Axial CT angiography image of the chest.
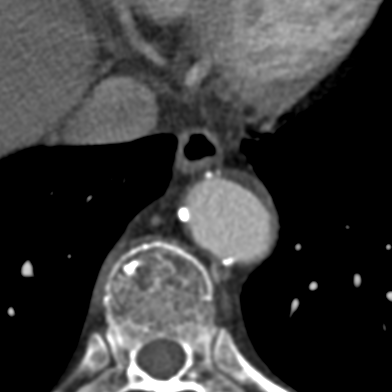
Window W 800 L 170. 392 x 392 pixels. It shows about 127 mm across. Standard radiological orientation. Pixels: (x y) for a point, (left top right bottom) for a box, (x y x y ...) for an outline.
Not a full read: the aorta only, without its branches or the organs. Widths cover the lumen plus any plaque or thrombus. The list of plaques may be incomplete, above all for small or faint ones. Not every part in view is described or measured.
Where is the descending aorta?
(179 170 273 262).
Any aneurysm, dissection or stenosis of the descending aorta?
Not aneurysmal, dissected or narrowed.
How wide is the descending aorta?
Short axis about 27 mm (oblique cut).
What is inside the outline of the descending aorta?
Lumen: (229 220). Non-calcified wall material: outline (224 170 237 172 255 183 263 191 269 208 264 209 248 190 223 180), on the left anterior side. Wall calcification: (183 214), along the right wall; (208 175), on the anterior side; (226 262), along the posterior wall.